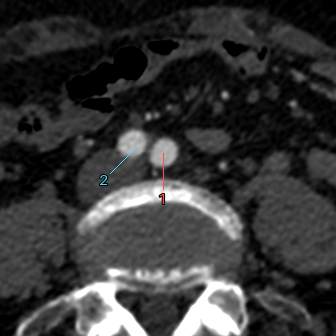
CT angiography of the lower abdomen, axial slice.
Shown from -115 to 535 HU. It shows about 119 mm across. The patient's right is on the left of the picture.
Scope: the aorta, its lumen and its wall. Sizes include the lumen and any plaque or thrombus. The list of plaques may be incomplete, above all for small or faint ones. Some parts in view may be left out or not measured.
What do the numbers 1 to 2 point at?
1. Lumen of the left iliac artery.
2. Lumen of the right iliac artery.
No aneurysm, dissection or stenosis here.